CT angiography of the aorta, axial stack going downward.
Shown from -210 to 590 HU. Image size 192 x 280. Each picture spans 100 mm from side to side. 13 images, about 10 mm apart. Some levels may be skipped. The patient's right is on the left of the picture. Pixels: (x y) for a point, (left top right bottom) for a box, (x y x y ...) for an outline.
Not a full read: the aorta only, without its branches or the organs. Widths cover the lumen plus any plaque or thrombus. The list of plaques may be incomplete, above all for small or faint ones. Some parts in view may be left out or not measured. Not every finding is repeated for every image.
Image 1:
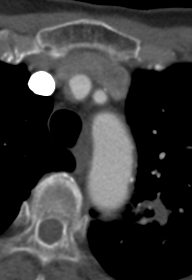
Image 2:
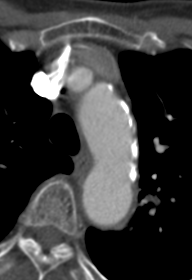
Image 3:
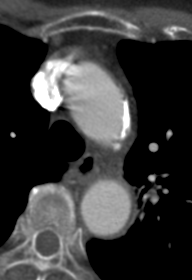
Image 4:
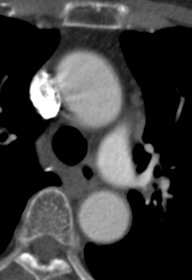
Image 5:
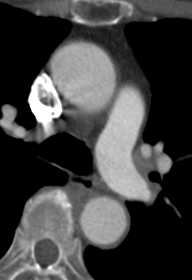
Image 3. Ascending aorta (62 62 129 144): not aneurysmal, dissected or narrowed, short axis about 30 mm (oblique cut). Wall calcification: (126 116), on the left posterior side. Descending thoracic aorta (81 180 130 234): no aneurysm, dissection or stenosis, 29 x 26 mm.
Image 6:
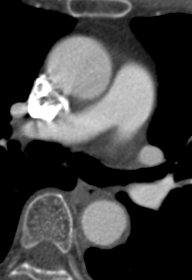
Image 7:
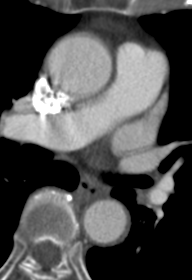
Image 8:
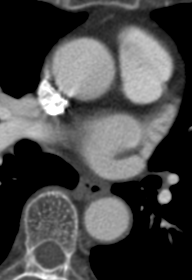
Image 7. Proximal ascending aorta (48 35 111 100): no aneurysm, dissection or stenosis, measuring 34 by 33 mm. Descending thoracic aorta (84 200 125 242): not aneurysmal, dissected or narrowed, diameter about 22 mm.
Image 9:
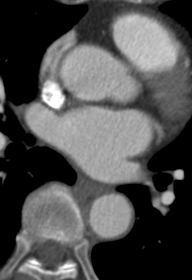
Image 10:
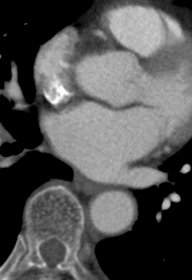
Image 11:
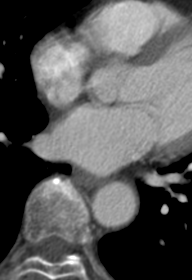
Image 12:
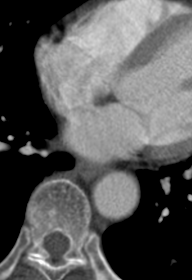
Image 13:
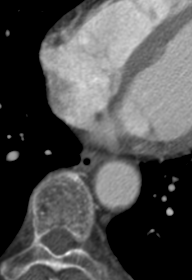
Image 10. Descending thoracic aorta (90 191 133 232): no aneurysm, dissection or stenosis, 23 x 21 mm.
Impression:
Borderline calibre of the ascending aorta, seen on image 5. No dissection or stenosis on these images. Atherosclerosis, with aortic wall calcification.